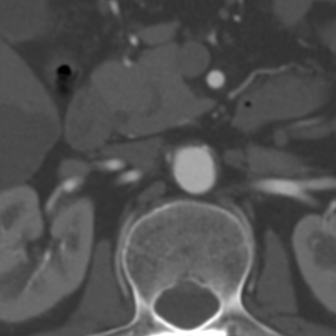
Transverse CT angiography image through the abdomen.
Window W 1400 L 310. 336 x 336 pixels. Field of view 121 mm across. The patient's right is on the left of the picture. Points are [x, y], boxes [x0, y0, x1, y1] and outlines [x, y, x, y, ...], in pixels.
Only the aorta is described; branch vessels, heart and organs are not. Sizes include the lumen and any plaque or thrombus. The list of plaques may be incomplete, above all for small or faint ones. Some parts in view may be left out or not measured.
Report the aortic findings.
[{"segment": "abdominal aorta", "location": "[165, 140, 221, 193]", "finding": "single lumen, without aneurysm or stenosis", "size": "measuring 20 by 19 mm", "contrast-filled lumen": "outline [203, 145, 208, 147, 214, 163, 214, 181, 208, 189, 191, 193, 174, 176, 174, 155, 182, 147]", "non-calcified wall material": "[189, 143], on the anterior side; [214, 152], on the left side"}]